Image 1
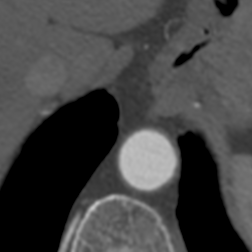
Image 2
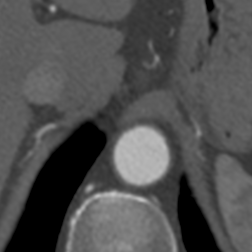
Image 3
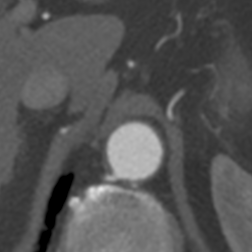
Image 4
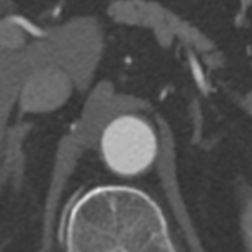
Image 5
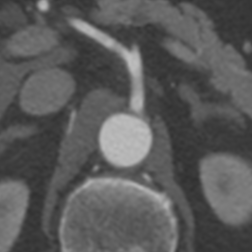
CT angiography of the aorta, axial stack going downward.
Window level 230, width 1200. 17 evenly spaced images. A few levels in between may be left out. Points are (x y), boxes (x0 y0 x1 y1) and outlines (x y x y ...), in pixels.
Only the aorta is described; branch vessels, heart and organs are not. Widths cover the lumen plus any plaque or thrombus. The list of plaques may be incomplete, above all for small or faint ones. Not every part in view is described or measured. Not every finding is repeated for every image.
Image 4. Aorta (105 119 153 172): single lumen, without aneurysm or stenosis.
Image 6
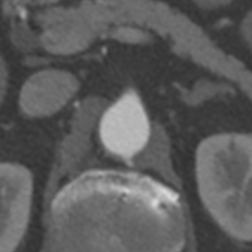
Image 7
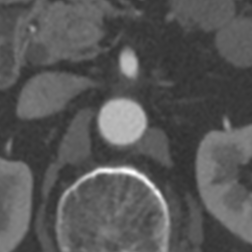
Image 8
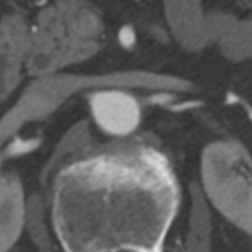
Image 8. Abdominal aorta (93 93 137 132): single lumen, without aneurysm or stenosis.
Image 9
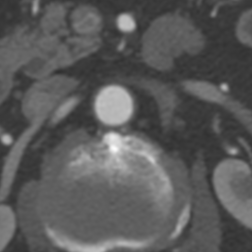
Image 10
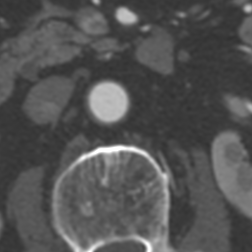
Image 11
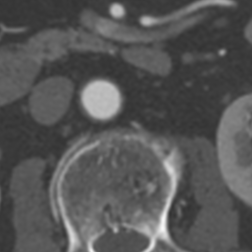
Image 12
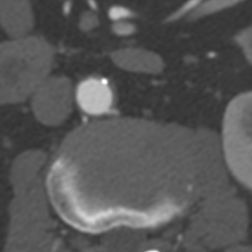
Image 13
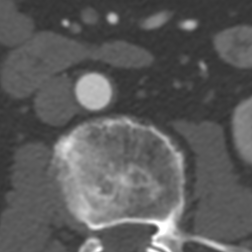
Image 13. Abdominal aorta (79 76 108 106): single lumen, without aneurysm or stenosis.
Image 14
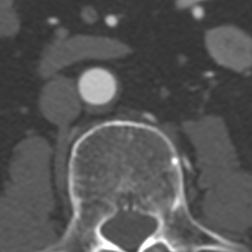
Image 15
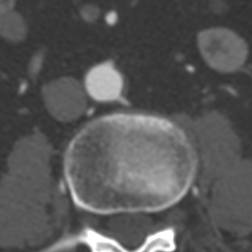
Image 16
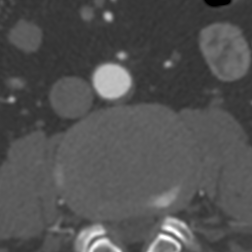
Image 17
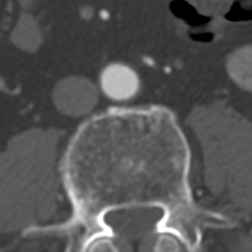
Image 15. Abdominal aorta (88 64 120 99): not aneurysmal, dissected or narrowed.
Impression:
No aneurysm, dissection or stenosis on these images.